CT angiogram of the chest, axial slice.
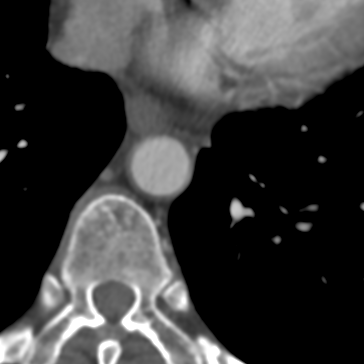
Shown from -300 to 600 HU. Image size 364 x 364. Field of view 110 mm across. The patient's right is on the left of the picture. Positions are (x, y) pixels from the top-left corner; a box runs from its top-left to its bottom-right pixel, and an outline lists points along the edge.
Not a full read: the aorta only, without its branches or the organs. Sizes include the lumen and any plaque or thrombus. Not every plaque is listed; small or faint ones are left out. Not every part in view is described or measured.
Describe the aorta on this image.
[{"segment": "descending thoracic aorta", "location": "outline (155, 138) (174, 140) (187, 155) (185, 181) (167, 194) (145, 190) (133, 176) (135, 151) (146, 140)", "finding": "no aneurysm, dissection or stenosis", "size": "measuring 17 by 17 mm", "lumen": "about 280 HU"}]